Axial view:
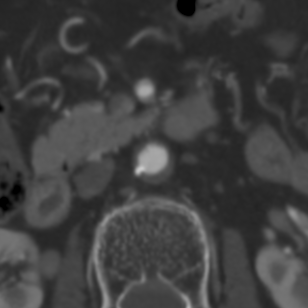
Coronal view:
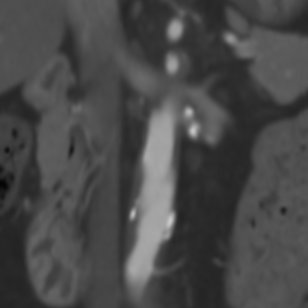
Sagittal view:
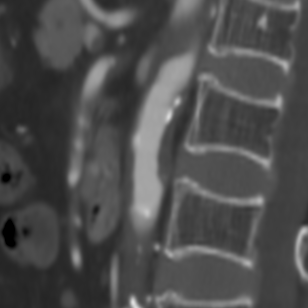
CT angiogram close-ups of the aorta: axial, coronal and sagittal.
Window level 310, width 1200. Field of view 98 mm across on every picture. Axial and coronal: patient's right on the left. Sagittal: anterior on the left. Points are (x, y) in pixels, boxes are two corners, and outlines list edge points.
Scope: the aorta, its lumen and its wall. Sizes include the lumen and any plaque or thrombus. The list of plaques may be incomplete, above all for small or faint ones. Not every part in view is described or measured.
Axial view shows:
Abdominal aorta (135, 140)-(172, 181): luminal narrowing, measuring 14 by 12 mm. Patent lumen: outline (149, 144) (157, 144) (166, 151) (166, 164) (157, 173) (151, 172) (149, 160) (138, 159), taking 40% of the vessel's area, near 480 HU. Non-calcified wall material: outline (167, 163) (172, 164) (172, 173) (164, 181) (144, 179) (145, 174) (157, 174), on the left posterior side, about 60 HU. Calcified plaque: (141, 168), along the right posterior wall.
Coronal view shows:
Abdominal aorta outline (162, 85) (170, 85) (173, 90) (171, 100) (164, 101) (164, 105) (186, 106) (184, 119) (175, 122) (181, 132) (181, 143) (173, 146) (171, 155) (155, 155) (154, 151) (144, 155) (147, 151) (144, 131) (153, 113) (159, 110) (147, 108) (144, 100) (136, 98) (147, 97): no aneurysm, dissection or stenosis, cut off-center by this plane. Patent lumen: (161, 129). Non-calcified wall material: (164, 94).
Abdominal aorta (123, 148)-(177, 293): stenosis, up to about 14 mm wide on this picture. Patent lumen: (157, 205). Non-calcified wall material: (131, 233); (152, 281).
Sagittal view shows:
Abdominal aorta outline (130, 128) (136, 131) (172, 128) (171, 169) (164, 179) (166, 192) (161, 196) (153, 231) (153, 244) (158, 248) (149, 254) (146, 283) (138, 298) (141, 307) (115, 307) (114, 302) (120, 295) (116, 282) (124, 260) (120, 251) (124, 248) (123, 164) (130, 145) (127, 141): stenosis, up to about 14 mm wide on this picture. Patent lumen: (147, 193). Non-calcified wall material: (133, 273); (165, 159). Calcified plaque: (133, 303).
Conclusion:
Stenosis of the abdominal aorta. Calcified and non-calcified wall material.